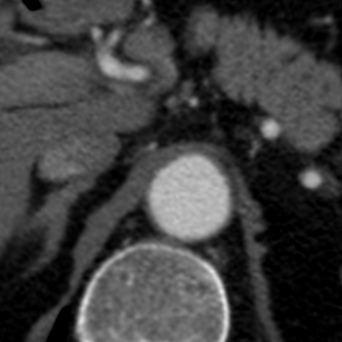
CT angiography of the aorta, axial slice.
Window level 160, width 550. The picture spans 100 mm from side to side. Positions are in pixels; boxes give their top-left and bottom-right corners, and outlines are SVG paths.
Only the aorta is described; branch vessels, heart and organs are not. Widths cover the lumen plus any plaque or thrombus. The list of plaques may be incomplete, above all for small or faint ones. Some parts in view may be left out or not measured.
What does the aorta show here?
Aorta outline M179 155H205L226 179L228 216L207 237L179 239L165 232L151 214L149 185L155 172Z: no aneurysm, dissection or stenosis, measuring 25 by 24 mm. Lumen: near 280 HU.